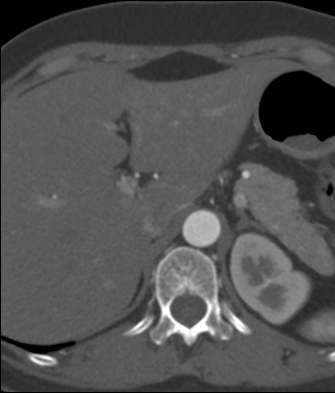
CT angiogram of the aorta, axial slice.
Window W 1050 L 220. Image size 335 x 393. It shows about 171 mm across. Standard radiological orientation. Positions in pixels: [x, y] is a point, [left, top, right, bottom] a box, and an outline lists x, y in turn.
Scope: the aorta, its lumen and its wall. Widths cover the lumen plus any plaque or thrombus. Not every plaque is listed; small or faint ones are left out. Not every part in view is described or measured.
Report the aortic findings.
Aorta: [183, 211, 220, 245]
- finding: single lumen, without aneurysm or stenosis
- size: about 19 mm across
- lumen: about 430 HU